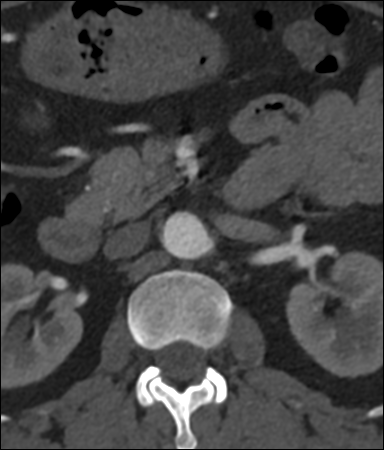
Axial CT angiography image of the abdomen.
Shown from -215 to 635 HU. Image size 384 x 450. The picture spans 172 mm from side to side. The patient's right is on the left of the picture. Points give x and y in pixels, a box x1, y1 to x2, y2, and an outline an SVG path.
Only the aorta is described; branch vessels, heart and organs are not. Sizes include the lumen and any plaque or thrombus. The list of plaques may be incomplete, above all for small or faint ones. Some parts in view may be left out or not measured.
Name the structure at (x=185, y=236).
Lumen of the abdominal aorta.
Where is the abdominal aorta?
x1=164 y1=213 x2=210 y2=257.
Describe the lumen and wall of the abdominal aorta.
Lumen: near 340 HU.
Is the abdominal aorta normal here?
Single lumen, without aneurysm or stenosis.
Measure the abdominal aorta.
22 x 19 mm.